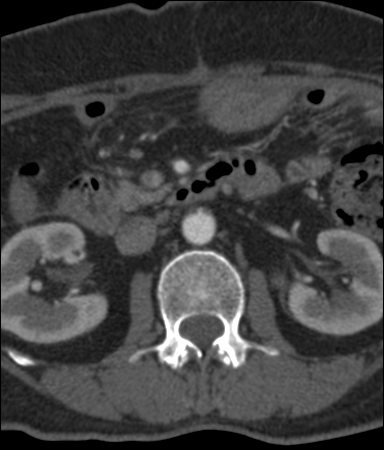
Transverse CT angiography image through the abdomen.
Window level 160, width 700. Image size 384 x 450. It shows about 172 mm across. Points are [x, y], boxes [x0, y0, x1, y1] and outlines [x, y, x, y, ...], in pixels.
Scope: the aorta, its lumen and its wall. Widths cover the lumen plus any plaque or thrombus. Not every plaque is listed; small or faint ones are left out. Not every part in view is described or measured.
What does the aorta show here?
[{"segment": "abdominal aorta", "location": "outline [192, 207, 204, 207, 212, 213, 213, 233, 206, 242, 192, 242, 183, 233, 183, 216]", "finding": "no aneurysm, dissection or stenosis", "size": "17 x 14 mm", "contrast-filled lumen": "near 300 HU", "non-calcified plaque or thrombus": "[193, 210], on the anterior side"}]